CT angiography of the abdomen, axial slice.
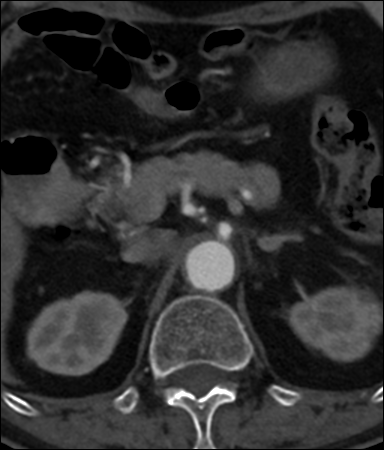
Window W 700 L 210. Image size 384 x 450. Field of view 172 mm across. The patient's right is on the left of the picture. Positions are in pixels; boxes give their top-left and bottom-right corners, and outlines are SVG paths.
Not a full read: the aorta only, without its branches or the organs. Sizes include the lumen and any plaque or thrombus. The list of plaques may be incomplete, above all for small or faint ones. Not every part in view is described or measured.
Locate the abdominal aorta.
Outline M203 234H212L221 239L231 256L230 279L219 287L207 288L196 285L182 265L185 244L192 237Z.
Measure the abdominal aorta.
About 24 mm across.
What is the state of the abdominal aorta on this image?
No aneurysm, dissection or stenosis.
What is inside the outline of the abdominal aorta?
Lumen: outline M208 242L224 246L231 256L230 279L215 288L196 285L188 272L189 255L198 246Z. Non-calcified wall material: outline M203 234H212L218 242L209 240L198 245L188 255L186 266H183L185 244L192 237Z, on the right anterior side, about 60 HU.